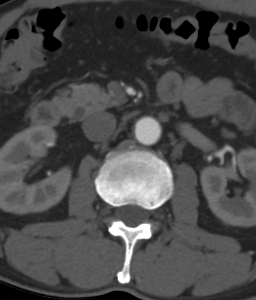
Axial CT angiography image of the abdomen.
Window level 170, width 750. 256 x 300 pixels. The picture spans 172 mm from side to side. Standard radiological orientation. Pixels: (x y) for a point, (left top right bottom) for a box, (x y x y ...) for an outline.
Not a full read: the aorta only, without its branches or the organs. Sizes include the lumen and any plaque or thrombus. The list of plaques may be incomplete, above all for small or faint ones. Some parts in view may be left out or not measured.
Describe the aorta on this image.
Abdominal aorta (136 118 159 143): no aneurysm, dissection or stenosis, 18 x 16 mm.